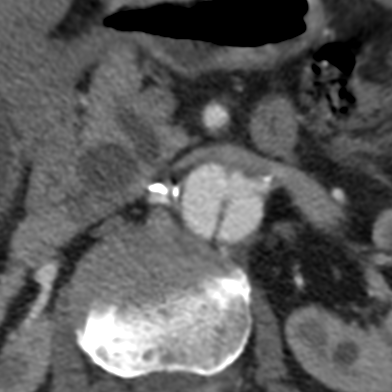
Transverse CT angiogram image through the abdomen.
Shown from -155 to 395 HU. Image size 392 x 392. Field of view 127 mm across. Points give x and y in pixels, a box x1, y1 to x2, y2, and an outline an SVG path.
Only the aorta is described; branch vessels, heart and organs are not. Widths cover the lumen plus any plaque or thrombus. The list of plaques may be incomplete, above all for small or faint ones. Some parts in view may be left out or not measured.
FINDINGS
Abdominal aorta x1=164 y1=167 x2=260 y2=238: dissection, with two lumens, 30 x 23 mm. True lumen: (x=205, y=190), along the right wall, about 240 HU. False lumen: outline M231 173L255 179L258 186L252 192L258 198L256 226L239 238L220 236L228 207L225 179Z, along the left wall, near 230 HU. Wall calcification: (x=164, y=190), along the right wall.
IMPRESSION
Dissection of the abdominal aorta. Aortic wall calcification.